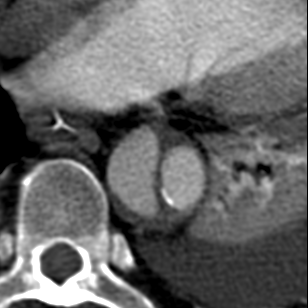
CT angiography of the chest, axial slice.
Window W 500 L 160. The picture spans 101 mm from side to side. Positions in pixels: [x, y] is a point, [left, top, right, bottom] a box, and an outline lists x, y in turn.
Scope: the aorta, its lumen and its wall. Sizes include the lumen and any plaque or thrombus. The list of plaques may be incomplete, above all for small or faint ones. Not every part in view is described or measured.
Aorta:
Descending thoracic aorta [107, 127, 207, 226]: dissection, with two lumens, diameter about 33 mm. True lumen: [183, 175], on the left side. False lumen: [130, 174], on the right side, about 180 HU. Non-calcified wall material: outline [112, 192, 134, 211, 142, 213, 153, 213, 154, 200, 159, 199, 172, 209, 175, 222, 164, 226, 136, 222, 120, 210, 111, 197], along the posterior wall; outline [153, 127, 182, 133, 194, 144, 193, 149, 173, 149, 162, 162, 161, 188, 152, 184, 151, 172, 157, 162], on the anterior side.
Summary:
Dissection of the descending thoracic aorta.